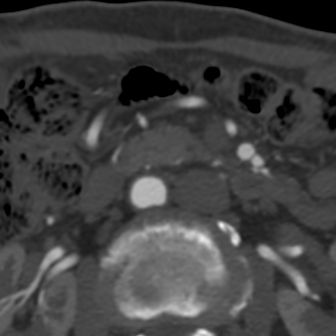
CT angiogram of the abdomen, axial slice.
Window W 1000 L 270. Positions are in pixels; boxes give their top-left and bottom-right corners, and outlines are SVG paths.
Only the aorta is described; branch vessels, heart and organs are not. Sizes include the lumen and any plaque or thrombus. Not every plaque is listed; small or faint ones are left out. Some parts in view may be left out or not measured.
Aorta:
Abdominal aorta x1=129 y1=176 x2=167 y2=209: no aneurysm, dissection or stenosis.
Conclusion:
No aneurysm, dissection or stenosis here.